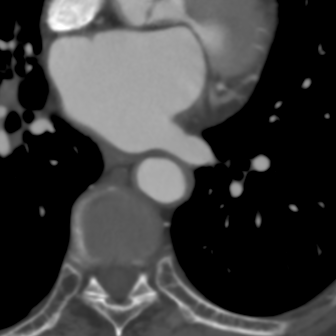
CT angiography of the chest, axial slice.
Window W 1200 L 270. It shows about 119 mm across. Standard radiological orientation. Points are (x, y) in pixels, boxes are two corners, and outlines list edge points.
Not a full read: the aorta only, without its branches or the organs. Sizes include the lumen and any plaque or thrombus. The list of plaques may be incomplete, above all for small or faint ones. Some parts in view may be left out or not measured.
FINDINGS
Descending thoracic aorta outline (146, 158) (168, 158) (182, 170) (186, 189) (178, 199) (156, 201) (137, 185) (137, 167): single lumen, without aneurysm or stenosis, short axis about 15 mm (oblique cut). Patent lumen: about 470 HU.
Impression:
No aneurysm, dissection or stenosis here.